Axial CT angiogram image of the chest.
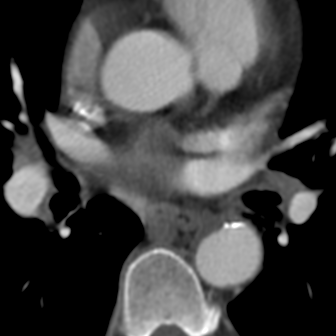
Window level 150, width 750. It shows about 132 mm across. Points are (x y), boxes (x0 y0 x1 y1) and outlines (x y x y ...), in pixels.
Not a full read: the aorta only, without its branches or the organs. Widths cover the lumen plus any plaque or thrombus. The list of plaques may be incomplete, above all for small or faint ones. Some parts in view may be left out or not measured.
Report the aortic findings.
Proximal ascending aorta: outline (128 30 155 32 171 39 190 55 191 86 183 94 157 108 132 110 105 101 95 91 92 84 95 49 107 37)
- finding: single lumen, without dissection or stenosis; this cut does not show the true width
- size: about 32 mm wide, cut at a slant
Descending thoracic aorta: outline (220 222 245 223 258 242 256 267 246 279 235 284 213 284 199 271 196 263 199 234 208 225)
- finding: no aneurysm, dissection or stenosis
- size: diameter about 25 mm
- lumen: near 280 HU
- calcified plaque: (235 225), along the anterior wall